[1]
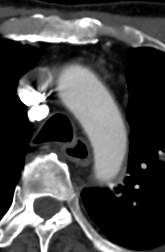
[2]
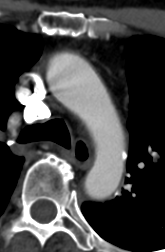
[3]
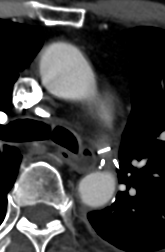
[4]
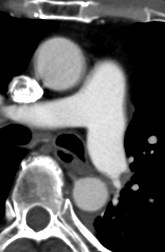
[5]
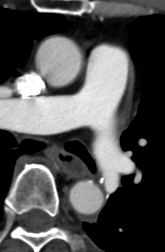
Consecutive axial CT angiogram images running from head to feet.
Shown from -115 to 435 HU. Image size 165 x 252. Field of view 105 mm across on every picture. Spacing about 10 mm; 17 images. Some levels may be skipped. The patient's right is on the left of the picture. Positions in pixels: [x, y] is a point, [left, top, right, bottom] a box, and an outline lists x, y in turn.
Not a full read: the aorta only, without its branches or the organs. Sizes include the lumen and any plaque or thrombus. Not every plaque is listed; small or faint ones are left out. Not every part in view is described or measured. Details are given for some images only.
Image 1. Aortic arch outline [73, 65, 88, 70, 96, 78, 111, 97, 121, 119, 124, 132, 124, 150, 118, 170, 109, 179, 101, 179, 97, 176, 94, 147, 89, 134, 60, 95, 59, 77, 65, 69]: no aneurysm, dissection or stenosis, seen along its length, about 26 mm in width.
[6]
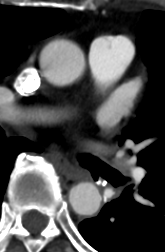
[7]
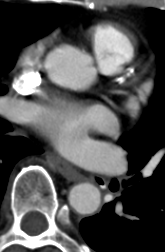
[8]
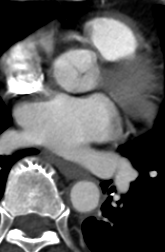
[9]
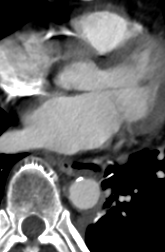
Image 9. Descending aorta [70, 177, 98, 208]: no aneurysm, dissection or stenosis, about 19 mm across. Wall calcification: [79, 179], on the right anterior side.
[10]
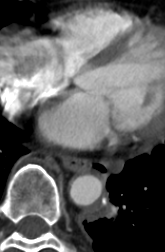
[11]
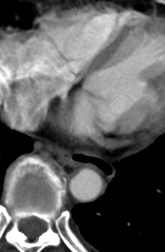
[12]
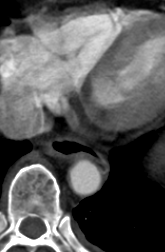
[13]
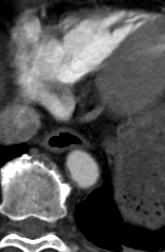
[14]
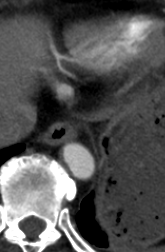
Image 11. Descending aorta [71, 170, 100, 199]: single lumen, without aneurysm or stenosis, about 19 mm across.
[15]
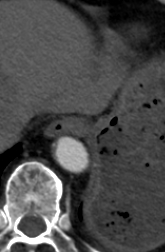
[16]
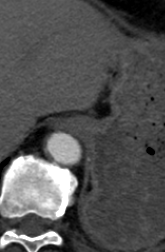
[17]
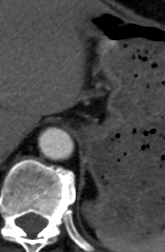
Image 17. Aorta [40, 130, 71, 157]: no aneurysm, dissection or stenosis, 21 x 18 mm.
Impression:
No aneurysm, dissection or stenosis on these images. Atherosclerosis, with calcified plaque.